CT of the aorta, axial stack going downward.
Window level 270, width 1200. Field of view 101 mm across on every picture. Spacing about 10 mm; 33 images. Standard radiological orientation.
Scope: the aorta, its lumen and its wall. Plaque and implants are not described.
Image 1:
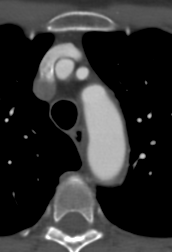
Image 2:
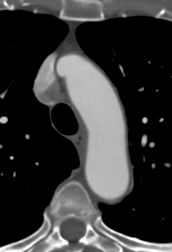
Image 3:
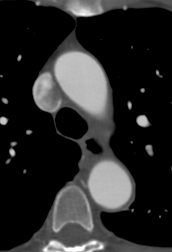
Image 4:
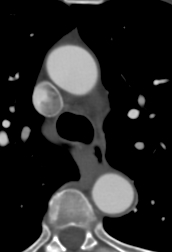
Images 1-4 pass through the ascending aorta, aortic arch and descending aorta.
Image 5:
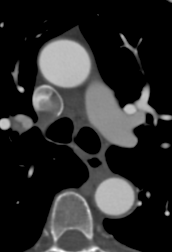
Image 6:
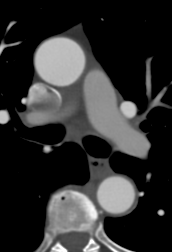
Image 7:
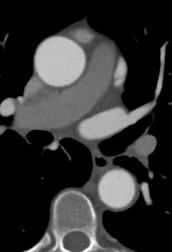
Images 5-7 pass through the ascending aorta and descending aorta.
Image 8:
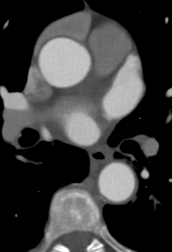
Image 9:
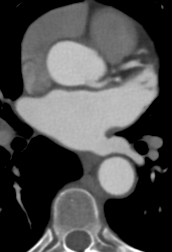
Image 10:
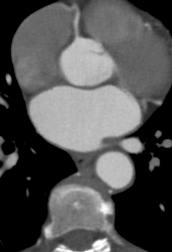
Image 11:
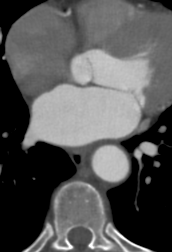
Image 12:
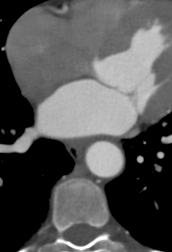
Images 8-12 pass through the ascending aorta and descending aorta.
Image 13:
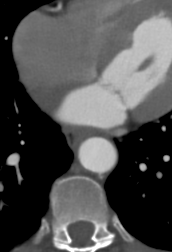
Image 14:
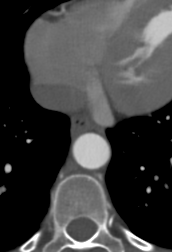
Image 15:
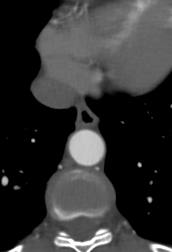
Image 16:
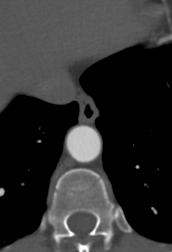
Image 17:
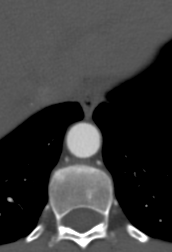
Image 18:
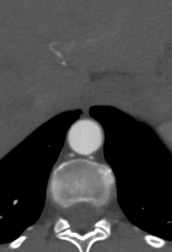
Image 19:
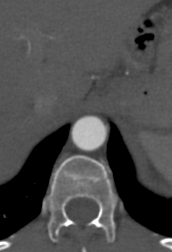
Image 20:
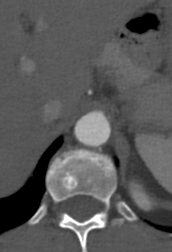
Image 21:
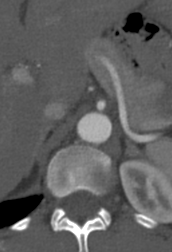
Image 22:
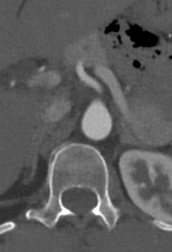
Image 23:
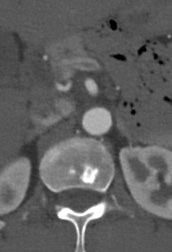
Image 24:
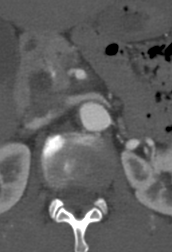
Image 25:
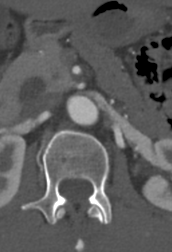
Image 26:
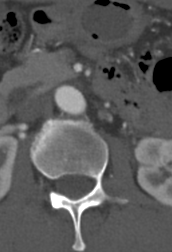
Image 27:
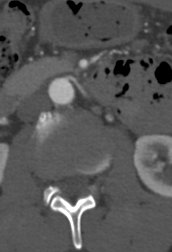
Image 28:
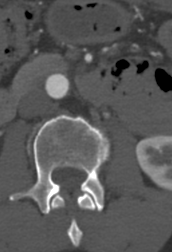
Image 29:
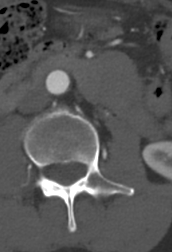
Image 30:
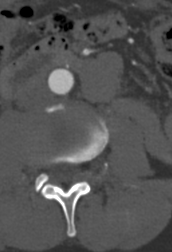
Images 26-30 pass through the abdominal aorta.
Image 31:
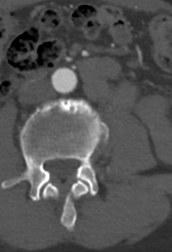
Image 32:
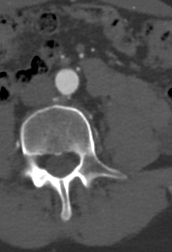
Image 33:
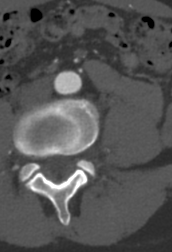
Images 31-33 pass through the abdominal aorta and aortic bifurcation.
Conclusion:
Contrast-enhanced, arterial phase. The aortic blood measures about 550 HU. Aorta of a patient over 70, with age-related change at most.